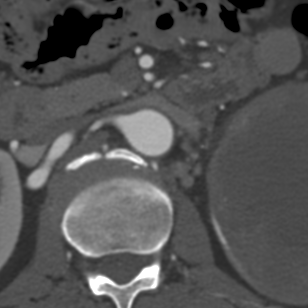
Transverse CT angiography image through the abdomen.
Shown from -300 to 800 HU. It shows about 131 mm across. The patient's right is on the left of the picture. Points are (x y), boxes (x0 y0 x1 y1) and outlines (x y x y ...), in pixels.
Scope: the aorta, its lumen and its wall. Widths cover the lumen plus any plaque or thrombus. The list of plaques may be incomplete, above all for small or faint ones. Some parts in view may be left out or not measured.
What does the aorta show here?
Abdominal aorta: outline (141 109 160 112 170 122 173 138 170 147 159 155 145 155 127 140 127 117)
- finding: single lumen, without aneurysm or stenosis
- size: diameter about 20 mm
- lumen: near 450 HU